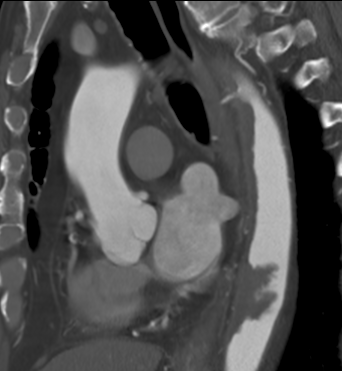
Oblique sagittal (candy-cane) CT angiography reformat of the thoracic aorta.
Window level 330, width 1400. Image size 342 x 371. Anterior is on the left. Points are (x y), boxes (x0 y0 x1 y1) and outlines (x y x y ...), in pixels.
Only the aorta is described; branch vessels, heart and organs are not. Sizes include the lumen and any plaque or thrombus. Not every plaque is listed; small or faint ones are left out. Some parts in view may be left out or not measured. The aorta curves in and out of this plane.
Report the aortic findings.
Ascending aorta outline (91 66 104 69 120 67 122 69 126 66 134 74 136 83 133 98 121 129 116 154 122 179 77 179 71 174 66 164 65 148 72 104): single lumen, without aneurysm or stenosis.
Descending thoracic aorta outline (246 83 268 110 279 134 291 225 285 286 274 329 255 370 226 370 238 284 244 282 250 245 250 203 246 159 236 129 240 123 236 120 243 116 235 115 236 105 225 102 245 97 246 91 238 88): non-enhancing wall thickening beside a narrowed lumen. Lumen: outline (246 85 268 110 279 134 291 225 282 302 261 357 255 370 226 370 233 336 245 320 258 320 278 297 267 289 278 266 258 263 253 267 250 263 259 196 254 169 256 117 246 91 238 90), near 620 HU. Wall thickening: outline (229 98 247 99 253 108 255 117 253 169 256 176 258 209 253 235 250 234 250 203 247 201 244 176 246 159 242 155 244 152 241 150 237 129 240 123 238 119 243 116 237 114 239 110 236 105 227 102); outline (247 256 253 268 258 264 262 267 268 264 277 266 265 288 270 292 275 292 277 297 258 319 245 319 238 333 231 336 233 318 238 308 238 285 244 282).